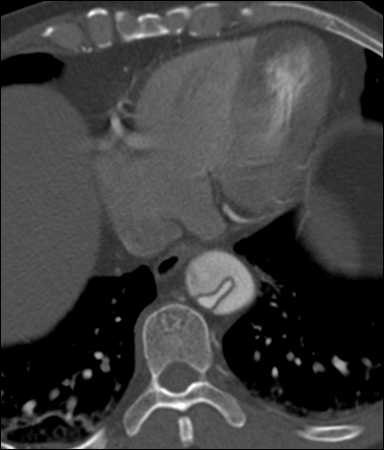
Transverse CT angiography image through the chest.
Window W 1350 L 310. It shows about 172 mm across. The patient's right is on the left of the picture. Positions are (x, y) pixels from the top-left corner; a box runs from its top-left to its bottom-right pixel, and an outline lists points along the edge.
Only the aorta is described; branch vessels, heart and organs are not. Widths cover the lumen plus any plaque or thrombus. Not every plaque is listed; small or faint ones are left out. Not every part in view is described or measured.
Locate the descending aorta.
Outline (215, 249) (233, 255) (246, 267) (254, 281) (252, 299) (228, 314) (215, 314) (204, 308) (186, 287) (186, 269) (189, 263) (199, 254).
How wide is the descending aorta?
32 x 27 mm.
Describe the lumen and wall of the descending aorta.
True lumen: (207, 301), on the posterior side. False lumen: (206, 272), nearly circumferential, near 420 HU.
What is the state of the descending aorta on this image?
Dissection, with two lumens.